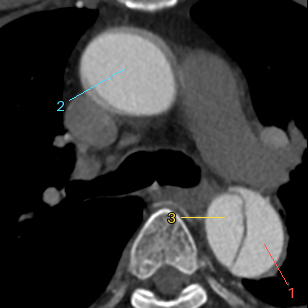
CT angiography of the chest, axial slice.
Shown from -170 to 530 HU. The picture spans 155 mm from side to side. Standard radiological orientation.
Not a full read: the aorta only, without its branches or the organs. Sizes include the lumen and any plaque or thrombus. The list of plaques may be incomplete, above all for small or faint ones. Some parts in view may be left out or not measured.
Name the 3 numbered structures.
1. False lumen of the descending aorta.
2. Patent lumen of the ascending aorta.
3. True lumen of the descending aorta.
Borderline calibre of the ascending aorta. Dissection of the descending aorta. The ascending aorta is spared here and on the rest of the scan: Stanford type B.